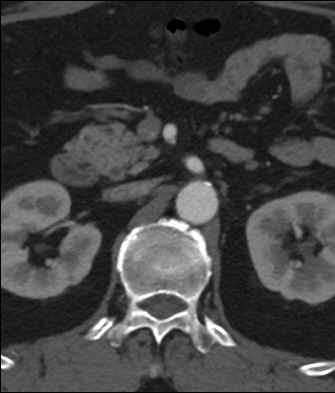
Axial CT angiogram image of the aorta.
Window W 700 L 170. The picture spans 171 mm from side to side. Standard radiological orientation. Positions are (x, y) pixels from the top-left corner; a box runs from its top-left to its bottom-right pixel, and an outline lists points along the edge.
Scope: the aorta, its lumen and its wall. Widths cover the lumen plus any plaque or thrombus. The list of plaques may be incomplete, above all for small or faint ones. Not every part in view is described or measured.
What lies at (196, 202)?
Lumen of the aorta.
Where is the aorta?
(177, 182)-(216, 222).
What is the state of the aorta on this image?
Not aneurysmal, dissected or narrowed.
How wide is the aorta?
About 21 mm across.
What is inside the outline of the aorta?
Lumen: near 280 HU. Wall calcification: (208, 184), along the left anterior wall.